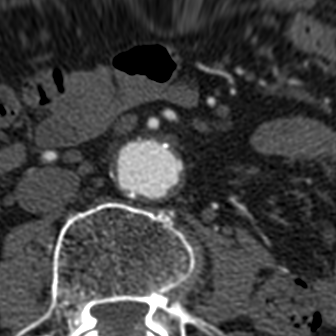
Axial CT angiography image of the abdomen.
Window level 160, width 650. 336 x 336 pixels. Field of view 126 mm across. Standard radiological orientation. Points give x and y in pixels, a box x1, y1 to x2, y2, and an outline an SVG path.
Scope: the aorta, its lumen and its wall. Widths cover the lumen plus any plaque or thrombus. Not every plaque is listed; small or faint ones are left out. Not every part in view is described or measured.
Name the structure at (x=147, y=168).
Patent lumen of the abdominal aorta.
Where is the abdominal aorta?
Outline M138 139L171 146L180 155L183 180L172 195L145 200L128 195L117 184L113 177V159L124 144Z.
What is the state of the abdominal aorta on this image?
Not aneurysmal, dissected or narrowed.
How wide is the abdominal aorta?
Short axis about 23 mm (oblique cut).
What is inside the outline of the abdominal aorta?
Patent lumen: about 320 HU. Non-calcified plaque or thrombus: (x=172, y=190), on the left posterior side, near 50 HU. Wall calcification: (x=132, y=195), on the right posterior side.